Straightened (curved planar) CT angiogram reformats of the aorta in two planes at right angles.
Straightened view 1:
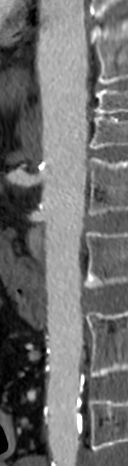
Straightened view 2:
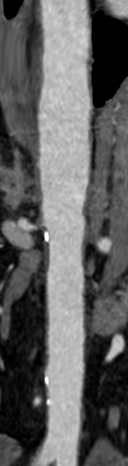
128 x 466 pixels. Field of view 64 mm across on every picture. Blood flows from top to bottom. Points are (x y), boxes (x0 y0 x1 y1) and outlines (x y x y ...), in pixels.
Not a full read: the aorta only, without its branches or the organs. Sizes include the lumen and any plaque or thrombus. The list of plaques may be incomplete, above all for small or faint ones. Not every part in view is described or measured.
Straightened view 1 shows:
Aorta from the descending thoracic part to the abdominal part (34 0 90 465): no aneurysm, dissection or stenosis, greatest width here about 26 mm. Non-calcified wall material: (82 248). Calcified plaque: (41 166); (41 206); (46 410); (79 402); (79 421); (82 380).
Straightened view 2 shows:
Aorta from the descending thoracic part to the abdominal part (28 0 93 465): single lumen, without aneurysm or stenosis, up to about 26 mm wide on this picture. Non-calcified wall material: (38 186); (46 258). Calcified plaque: (46 236); (46 379); (49 402).
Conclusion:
No aneurysm, dissection or stenosis here. Atherosclerosis, with calcified and non-calcified wall material.